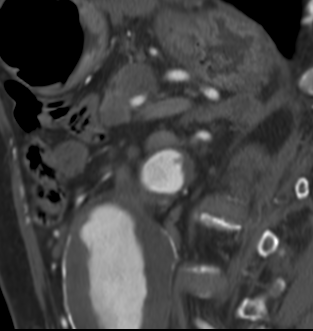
Sagittal CT angiography reformat of the abdominal aorta.
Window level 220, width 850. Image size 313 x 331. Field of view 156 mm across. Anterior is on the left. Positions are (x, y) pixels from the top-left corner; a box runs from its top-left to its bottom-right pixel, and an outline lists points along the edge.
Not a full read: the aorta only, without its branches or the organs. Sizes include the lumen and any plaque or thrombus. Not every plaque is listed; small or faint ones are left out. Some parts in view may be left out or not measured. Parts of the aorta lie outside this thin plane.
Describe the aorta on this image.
Abdominal aorta (142, 148)-(193, 202): no aneurysm, dissection or stenosis, greatest width here about 21 mm. Lumen: outline (165, 148) (171, 148) (180, 155) (175, 159) (181, 162) (182, 185) (175, 192) (154, 192) (148, 185) (142, 168) (154, 153) (163, 151), about 370 HU. Non-calcified plaque or thrombus: (162, 195); (186, 163).
Abdominal aorta (60, 165)-(177, 328): aneurysmal, up to about 53 mm wide on this picture. Lumen: (115, 274). Non-calcified plaque or thrombus: outline (139, 183) (154, 193) (147, 222) (164, 229) (174, 261) (166, 327) (144, 327) (151, 283) (143, 274) (134, 217) (106, 202) (79, 231) (99, 327) (77, 328) (67, 298) (65, 258) (71, 254) (63, 249) (73, 214) (99, 193) (135, 193), about 40 HU.